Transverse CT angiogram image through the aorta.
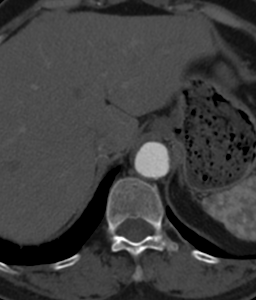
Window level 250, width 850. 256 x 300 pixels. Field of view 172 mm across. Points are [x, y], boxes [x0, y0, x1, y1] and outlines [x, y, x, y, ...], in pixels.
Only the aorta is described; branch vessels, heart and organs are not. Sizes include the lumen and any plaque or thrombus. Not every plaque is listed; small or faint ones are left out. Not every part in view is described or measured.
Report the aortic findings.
[{"segment": "aorta", "location": "outline [141, 142, 158, 143, 166, 149, 167, 170, 158, 178, 142, 174, 133, 163, 133, 150]", "finding": "not aneurysmal, dissected or narrowed", "size": "about 25 mm across", "lumen": "near 400 HU", "non-calcified plaque or thrombus": "[137, 149], on the right anterior side"}]